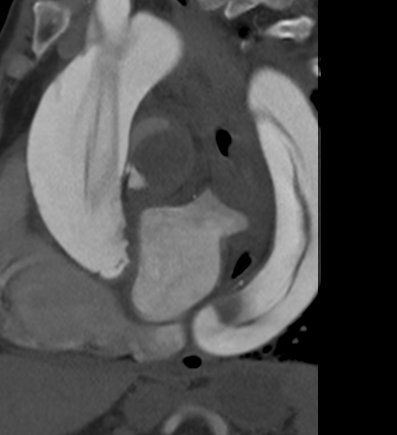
CT angiogram, oblique sagittal view along the aortic arch.
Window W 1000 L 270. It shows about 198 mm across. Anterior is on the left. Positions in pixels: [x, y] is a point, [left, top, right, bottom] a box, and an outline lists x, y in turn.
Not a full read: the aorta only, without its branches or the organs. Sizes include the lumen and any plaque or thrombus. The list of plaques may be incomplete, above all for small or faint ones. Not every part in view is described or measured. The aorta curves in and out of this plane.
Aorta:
Aorta from the ascending part to the arch outline [100, 3, 131, 5, 151, 13, 176, 29, 183, 41, 178, 64, 150, 88, 132, 117, 127, 159, 135, 169, 127, 169, 120, 178, 119, 196, 130, 262, 114, 279, 82, 267, 61, 247, 39, 213, 26, 169, 28, 133, 41, 96, 87, 46, 88, 19, 93, 6]: dissected and aneurysmal, up to about 51 mm wide on this picture. True lumen: outline [100, 68, 111, 69, 109, 84, 117, 91, 117, 151, 109, 169, 118, 175, 101, 190, 103, 197, 93, 197, 81, 168, 99, 112, 89, 94, 108, 84]; outline [100, 3, 126, 6, 120, 11, 121, 16, 115, 19, 118, 21, 115, 26, 122, 29, 115, 41, 120, 46, 116, 47, 109, 57, 98, 56, 107, 45, 113, 44, 102, 42, 106, 36, 99, 29, 95, 9, 95, 6]. False lumen: [57, 163]; [115, 181].
Descending thoracic aorta outline [262, 68, 280, 72, 297, 83, 320, 128, 320, 282, 309, 304, 267, 342, 240, 354, 210, 354, 200, 349, 193, 338, 193, 319, 208, 303, 238, 303, 239, 288, 250, 282, 273, 250, 274, 188, 247, 102, 250, 78]: dissected, with a true and a false lumen, up to about 31 mm wide on this picture. True lumen: outline [249, 105, 292, 136, 297, 144, 294, 156, 304, 161, 302, 171, 294, 174, 304, 213, 305, 244, 295, 271, 280, 273, 288, 275, 289, 282, 276, 300, 283, 306, 279, 313, 249, 319, 237, 327, 233, 321, 240, 313, 238, 293, 269, 258, 276, 220, 273, 183]. False lumen: [279, 98], near 420 HU. Non-calcified plaque or thrombus: [228, 312], near 40 HU.
Summary:
Aneurysm with dissection of the ascending aorta and aortic arch. Dissection of the descending thoracic aorta. The ascending aorta is involved: Stanford type A.